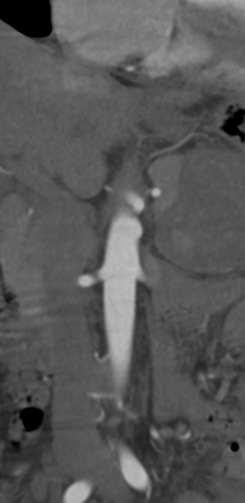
CT angiogram of the abdomen, coronal view.
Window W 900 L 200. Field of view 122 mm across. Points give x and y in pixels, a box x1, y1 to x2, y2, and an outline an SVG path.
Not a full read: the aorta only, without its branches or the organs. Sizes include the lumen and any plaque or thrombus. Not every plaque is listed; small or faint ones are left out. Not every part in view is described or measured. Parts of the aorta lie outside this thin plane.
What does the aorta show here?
Abdominal aorta outline M119 213H127L135 218L141 227V234L137 239V254L142 275L134 281L133 327L129 358L123 376H116L110 357L104 313V281L98 273L106 260L107 241L112 222Z: unremarkable, greatest width here about 18 mm.